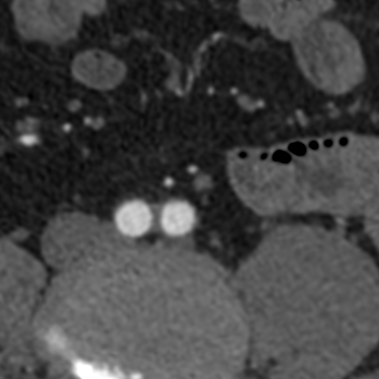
Axial CT angiogram image of the lower abdomen.
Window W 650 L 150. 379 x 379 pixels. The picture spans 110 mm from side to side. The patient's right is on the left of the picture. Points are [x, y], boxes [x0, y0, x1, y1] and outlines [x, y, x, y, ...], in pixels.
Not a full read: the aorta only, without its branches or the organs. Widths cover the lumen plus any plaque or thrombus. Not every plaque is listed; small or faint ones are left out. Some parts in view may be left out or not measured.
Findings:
Right iliac artery [118, 202, 149, 234]: single lumen, without aneurysm or stenosis, diameter about 10 mm. Contrast-filled lumen: near 330 HU.
Left iliac artery [161, 205, 193, 234]: not aneurysmal, dissected or narrowed, about 9 mm wide, cut at a slant.
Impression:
No aneurysm, dissection or stenosis here.